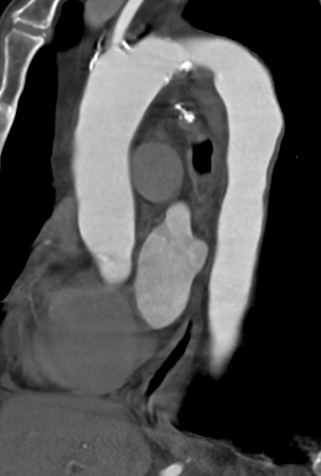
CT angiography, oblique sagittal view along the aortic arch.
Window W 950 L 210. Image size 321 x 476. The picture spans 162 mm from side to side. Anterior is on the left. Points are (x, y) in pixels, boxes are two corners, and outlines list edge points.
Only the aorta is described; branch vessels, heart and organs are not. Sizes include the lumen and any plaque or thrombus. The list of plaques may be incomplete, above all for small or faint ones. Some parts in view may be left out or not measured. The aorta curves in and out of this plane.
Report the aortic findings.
Aorta from the ascending part to the descending thoracic part outline (152, 35) (177, 42) (223, 38) (240, 45) (268, 72) (281, 113) (248, 299) (218, 373) (208, 285) (228, 182) (228, 123) (212, 71) (196, 66) (177, 72) (147, 106) (129, 144) (130, 187) (74, 186) (74, 131) (97, 46) (118, 40) (135, 45): slightly wide in the ascending part (borderline), with no dissection or stenosis, greatest width here about 35 mm. Calcified plaque: (95, 59); (126, 46); (166, 79); (185, 65).